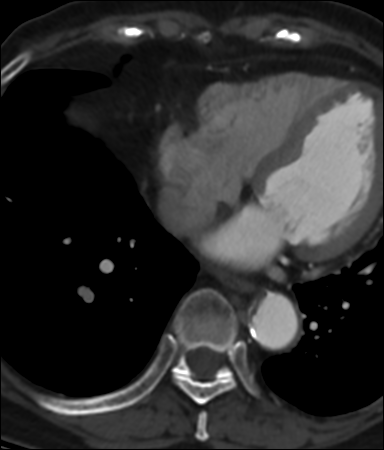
Axial CT angiogram image of the chest.
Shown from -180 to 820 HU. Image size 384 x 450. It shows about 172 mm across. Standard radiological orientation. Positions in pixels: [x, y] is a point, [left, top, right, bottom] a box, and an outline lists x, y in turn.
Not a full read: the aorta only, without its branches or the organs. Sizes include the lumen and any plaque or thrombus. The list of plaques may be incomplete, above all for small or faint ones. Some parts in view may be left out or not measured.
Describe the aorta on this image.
Descending aorta outline [266, 291, 275, 291, 285, 297, 296, 314, 296, 333, 284, 347, 266, 347, 249, 332, 249, 302, 259, 293]: no aneurysm, dissection or stenosis, about 22 mm wide, cut at a slant. Wall calcification: [253, 333], on the right posterior side.